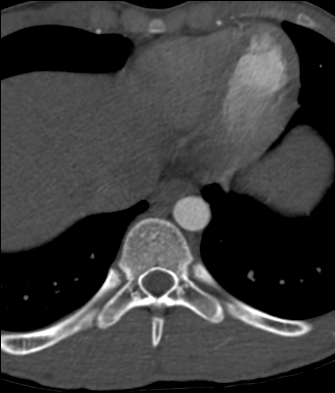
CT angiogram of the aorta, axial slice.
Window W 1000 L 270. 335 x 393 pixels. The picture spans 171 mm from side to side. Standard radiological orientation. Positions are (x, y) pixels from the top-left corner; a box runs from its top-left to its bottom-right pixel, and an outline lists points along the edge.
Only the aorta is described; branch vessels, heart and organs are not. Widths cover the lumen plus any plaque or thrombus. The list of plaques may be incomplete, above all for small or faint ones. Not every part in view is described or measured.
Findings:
Aorta (174, 197)-(209, 230): normal, diameter about 18 mm. Patent lumen: near 400 HU.
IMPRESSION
Normal aorta here.